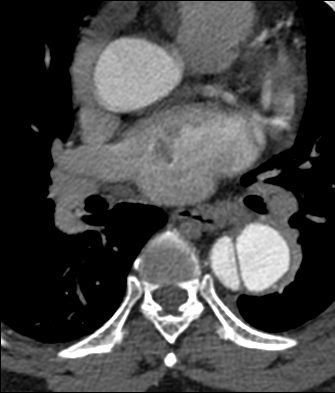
Axial CT angiogram image of the chest.
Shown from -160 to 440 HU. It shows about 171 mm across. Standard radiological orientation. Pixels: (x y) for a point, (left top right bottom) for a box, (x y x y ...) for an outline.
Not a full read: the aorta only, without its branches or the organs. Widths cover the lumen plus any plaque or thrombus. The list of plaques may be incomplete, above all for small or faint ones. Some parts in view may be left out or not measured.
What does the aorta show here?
[{"segment": "ascending aorta", "location": "outline (121 39 134 39 160 50 172 60 176 67 177 79 167 92 143 105 136 108 110 109 100 95 94 74 103 53 112 43)", "finding": "slightly wide (borderline), with no dissection or stenosis", "size": "about 35 mm wide, cut at a slant"},
{"segment": "descending thoracic aorta", "location": "outline (257 220 266 220 277 227 294 254 294 262 273 287 262 291 249 291 244 287 232 290 225 282 223 275 210 261 210 253 223 236 233 236 246 224)", "finding": "dissected and aneurysmal", "size": "42 x 35 mm", "true lumen": "(224 257), on the right side, near 340 HU", "false lumen": "(263 254), along the left wall, about 360 HU"}]
The ascending aorta is spared here and on the rest of the scan: Stanford type B.